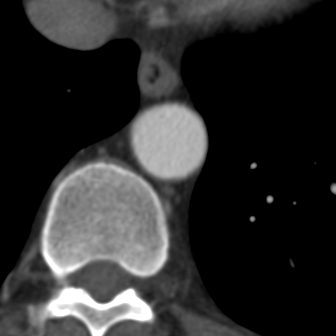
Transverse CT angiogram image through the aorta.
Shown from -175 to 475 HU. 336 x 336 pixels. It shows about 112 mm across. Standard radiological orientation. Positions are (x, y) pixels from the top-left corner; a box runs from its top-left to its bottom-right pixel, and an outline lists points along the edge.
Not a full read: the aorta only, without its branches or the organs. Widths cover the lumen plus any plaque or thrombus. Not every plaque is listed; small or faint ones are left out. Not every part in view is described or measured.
FINDINGS
Aorta outline (161, 106) (186, 108) (203, 129) (203, 155) (184, 176) (163, 178) (153, 174) (140, 161) (134, 147) (136, 123) (149, 110): not aneurysmal, dissected or narrowed, about 24 mm across. Patent lumen: near 280 HU.
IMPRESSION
No aneurysm, dissection or stenosis here.